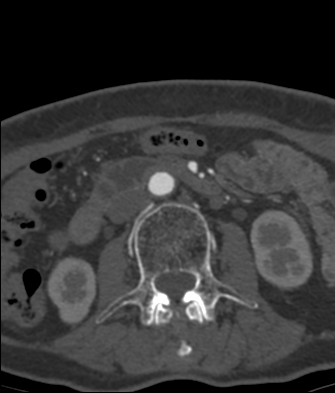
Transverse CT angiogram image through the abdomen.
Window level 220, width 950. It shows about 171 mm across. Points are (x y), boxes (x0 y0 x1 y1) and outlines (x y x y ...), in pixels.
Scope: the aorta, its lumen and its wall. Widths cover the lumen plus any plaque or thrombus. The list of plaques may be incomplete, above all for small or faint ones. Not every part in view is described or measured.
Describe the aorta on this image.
Abdominal aorta: outline (156 172 166 172 173 178 173 188 169 193 157 195 148 189 149 179)
- finding: single lumen, without aneurysm or stenosis
- size: 14 x 12 mm